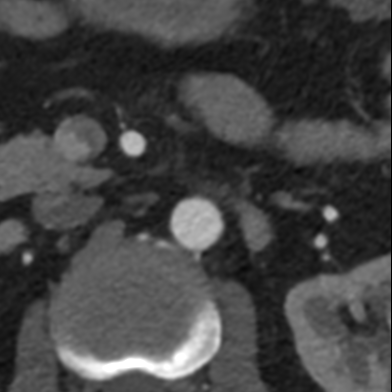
CT angiogram of the abdomen, axial slice.
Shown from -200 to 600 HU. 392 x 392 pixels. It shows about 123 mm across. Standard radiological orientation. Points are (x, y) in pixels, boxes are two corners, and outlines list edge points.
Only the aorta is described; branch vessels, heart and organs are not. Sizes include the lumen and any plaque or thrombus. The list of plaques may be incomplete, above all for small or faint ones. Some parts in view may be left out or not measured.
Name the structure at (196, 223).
Lumen of the abdominal aorta.
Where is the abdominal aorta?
Outline (188, 199) (207, 201) (218, 212) (221, 229) (216, 239) (205, 247) (186, 247) (173, 232) (173, 214).
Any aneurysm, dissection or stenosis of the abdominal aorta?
No aneurysm, dissection or stenosis.
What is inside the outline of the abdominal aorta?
Lumen: near 340 HU.
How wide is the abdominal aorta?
Diameter about 16 mm.